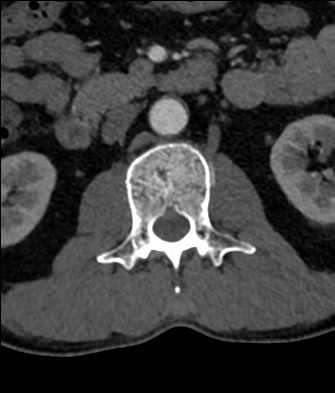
CT angiography of the abdomen, axial slice.
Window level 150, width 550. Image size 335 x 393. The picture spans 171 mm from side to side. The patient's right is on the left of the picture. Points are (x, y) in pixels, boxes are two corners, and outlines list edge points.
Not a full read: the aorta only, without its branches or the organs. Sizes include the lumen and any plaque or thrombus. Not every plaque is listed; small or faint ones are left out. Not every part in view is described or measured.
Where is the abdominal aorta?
(151, 100)-(185, 133).
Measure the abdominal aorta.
Measuring 18 by 17 mm.
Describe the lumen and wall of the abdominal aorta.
Patent lumen: about 230 HU.
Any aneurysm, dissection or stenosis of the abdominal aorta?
Not aneurysmal, dissected or narrowed.